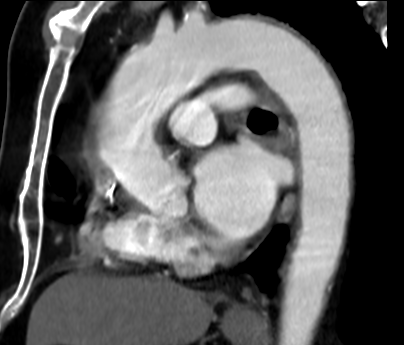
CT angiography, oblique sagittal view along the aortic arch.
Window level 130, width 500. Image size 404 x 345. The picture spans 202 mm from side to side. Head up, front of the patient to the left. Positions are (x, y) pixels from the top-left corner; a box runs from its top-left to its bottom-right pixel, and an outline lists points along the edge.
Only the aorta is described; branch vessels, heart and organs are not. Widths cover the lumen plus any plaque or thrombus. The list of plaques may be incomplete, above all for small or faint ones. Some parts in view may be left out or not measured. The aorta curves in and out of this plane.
FINDINGS
Aorta from the ascending part to the descending thoracic part (89, 20)-(354, 344): single lumen, without aneurysm or stenosis, up to about 31 mm wide on this picture. Non-calcified wall material: outline (298, 141) (301, 143) (302, 152) (302, 188) (297, 185); outline (330, 276) (332, 294) (325, 306) (325, 311) (319, 314) (322, 290); outline (342, 100) (346, 102) (345, 108) (351, 121) (351, 133) (354, 135) (354, 185) (350, 188) (347, 183) (348, 134) (341, 107).
Conclusion:
No aneurysm, dissection or stenosis here. Atherosclerosis, with non-calcified plaque or thrombus.